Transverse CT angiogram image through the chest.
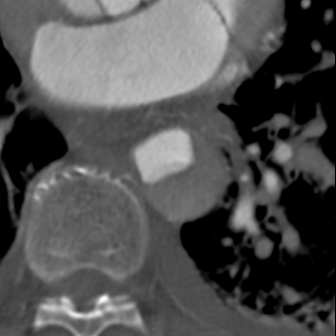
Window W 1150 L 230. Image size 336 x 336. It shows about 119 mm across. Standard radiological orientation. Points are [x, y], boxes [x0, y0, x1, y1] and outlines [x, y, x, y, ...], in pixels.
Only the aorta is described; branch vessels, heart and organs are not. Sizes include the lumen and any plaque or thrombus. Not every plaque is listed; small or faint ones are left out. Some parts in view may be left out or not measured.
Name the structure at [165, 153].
True lumen of the descending thoracic aorta.
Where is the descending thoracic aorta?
Outline [172, 128, 183, 130, 191, 144, 214, 161, 219, 174, 214, 199, 187, 220, 177, 220, 152, 199, 135, 159, 135, 150, 141, 144, 162, 130].
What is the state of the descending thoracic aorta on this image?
Dissected segment.
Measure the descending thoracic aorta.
Measuring 33 by 25 mm.
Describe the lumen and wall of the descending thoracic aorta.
True lumen: [165, 153], on the right anterior side, about 480 HU. Non-calcified wall material: outline [194, 148, 204, 151, 214, 161, 219, 186, 214, 199, 204, 209, 190, 215, 175, 215, 152, 199, 147, 184, 185, 168, 194, 157], on the left posterior side, about 110 HU.